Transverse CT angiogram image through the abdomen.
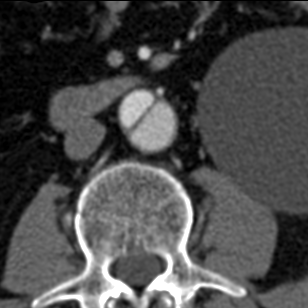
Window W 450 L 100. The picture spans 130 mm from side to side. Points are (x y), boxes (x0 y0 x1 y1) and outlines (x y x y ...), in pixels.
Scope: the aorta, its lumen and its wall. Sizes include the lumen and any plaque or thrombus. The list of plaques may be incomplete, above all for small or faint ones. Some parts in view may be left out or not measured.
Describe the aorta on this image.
Abdominal aorta outline (135 91 148 92 156 102 171 110 172 133 161 147 143 148 132 139 129 127 121 121 121 105): dissection, 26 x 20 mm. True lumen: (134 108), on the right anterior side, near 220 HU. False lumen: (155 132), along the left posterior wall, near 170 HU.